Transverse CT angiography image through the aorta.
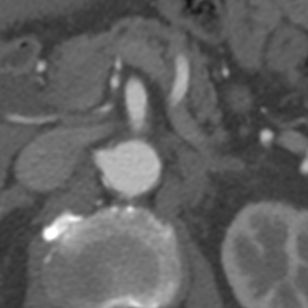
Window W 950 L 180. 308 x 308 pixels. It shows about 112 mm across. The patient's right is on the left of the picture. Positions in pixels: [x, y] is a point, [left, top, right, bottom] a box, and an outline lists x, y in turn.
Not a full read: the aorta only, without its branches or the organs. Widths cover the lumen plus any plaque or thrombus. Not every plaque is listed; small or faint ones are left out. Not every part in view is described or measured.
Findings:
Aorta [100, 142, 158, 192]: not aneurysmal, dissected or narrowed, 22 x 19 mm.
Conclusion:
No aneurysm, dissection or stenosis here.